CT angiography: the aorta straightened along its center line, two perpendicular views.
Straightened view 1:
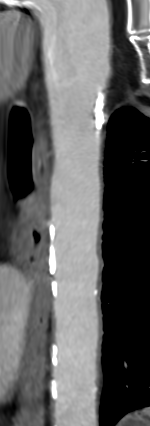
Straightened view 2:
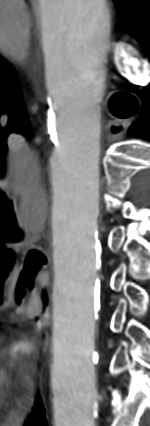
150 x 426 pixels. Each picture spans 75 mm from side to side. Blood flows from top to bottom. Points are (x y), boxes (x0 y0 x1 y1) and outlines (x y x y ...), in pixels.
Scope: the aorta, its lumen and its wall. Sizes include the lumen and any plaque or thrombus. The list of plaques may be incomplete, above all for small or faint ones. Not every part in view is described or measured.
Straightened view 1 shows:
Aorta from the ascending part to the descending thoracic part: (30 0 110 425)
- finding: no dissection or stenosis seen; the true width is hard to judge on this cut
- size: up to about 34 mm wide on this picture
- calcified plaque: (52 268); (54 286); (54 361); (54 393); (99 117)
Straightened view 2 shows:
Aorta from the ascending part to the descending thoracic part: (34 0 109 425)
- finding: single lumen, without dissection or stenosis; this cut does not show the true width
- size: up to about 34 mm wide on this picture
- non-calcified wall material: (49 203); (97 221)
- calcified plaque: (51 121); (97 300); (98 245)
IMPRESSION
No dissection or stenosis here. Atherosclerosis, with calcified plaque and non-calcified plaque or thrombus.